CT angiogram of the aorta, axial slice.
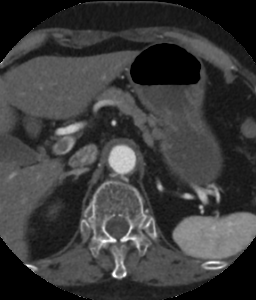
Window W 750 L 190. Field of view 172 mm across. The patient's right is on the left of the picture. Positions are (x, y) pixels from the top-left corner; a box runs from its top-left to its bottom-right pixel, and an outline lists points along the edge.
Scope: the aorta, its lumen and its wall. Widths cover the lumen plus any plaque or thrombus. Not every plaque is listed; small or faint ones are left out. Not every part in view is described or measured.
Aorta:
Aorta outline (113, 140) (123, 141) (138, 157) (139, 167) (133, 174) (121, 175) (117, 173) (106, 159) (105, 148): single lumen, without aneurysm or stenosis, about 19 mm wide, cut at a slant. Contrast-filled lumen: outline (117, 145) (122, 148) (125, 145) (127, 146) (135, 155) (134, 166) (122, 175) (113, 169) (108, 160) (112, 148). Non-calcified wall material: outline (113, 140) (121, 140) (125, 143) (121, 146) (119, 144) (113, 146) (107, 159) (105, 157) (105, 148), on the right anterior side; outline (137, 156) (139, 159) (138, 169) (133, 174) (126, 175) (125, 174) (135, 166), on the left posterior side.
Summary:
No aneurysm, dissection or stenosis here. Atherosclerosis, with non-calcified plaque or thrombus.